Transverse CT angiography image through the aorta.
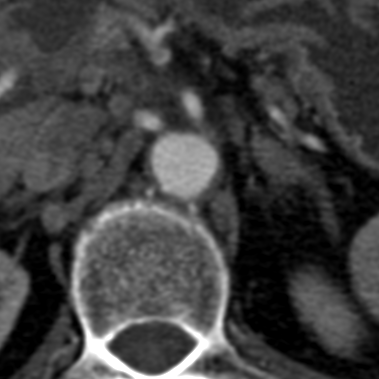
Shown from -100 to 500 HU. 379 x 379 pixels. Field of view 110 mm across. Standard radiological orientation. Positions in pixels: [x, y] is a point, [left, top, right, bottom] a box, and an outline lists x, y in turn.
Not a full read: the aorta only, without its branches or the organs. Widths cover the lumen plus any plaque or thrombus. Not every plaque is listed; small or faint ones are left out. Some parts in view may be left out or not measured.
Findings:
Aorta [148, 135, 220, 200]: not aneurysmal, dissected or narrowed, measuring 22 by 19 mm. Lumen: outline [168, 135, 197, 137, 216, 154, 216, 167, 209, 181, 187, 198, 164, 191, 155, 175, 152, 151]. Non-calcified wall material: [154, 181], on the right side; [210, 188], along the left posterior wall.
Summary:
No aneurysm, dissection or stenosis here. Non-calcified plaque or thrombus.